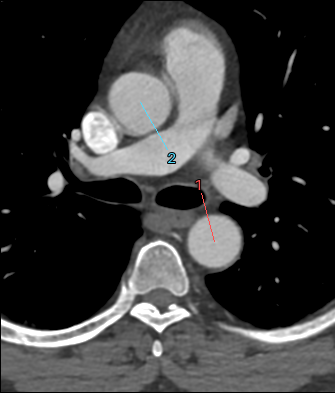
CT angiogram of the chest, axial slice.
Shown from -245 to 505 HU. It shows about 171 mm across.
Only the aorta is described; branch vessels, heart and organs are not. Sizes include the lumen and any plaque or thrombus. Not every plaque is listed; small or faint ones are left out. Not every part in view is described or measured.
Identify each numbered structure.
1. Lumen of the descending aorta.
2. Lumen of the ascending aorta.
No aneurysm, dissection or stenosis here.